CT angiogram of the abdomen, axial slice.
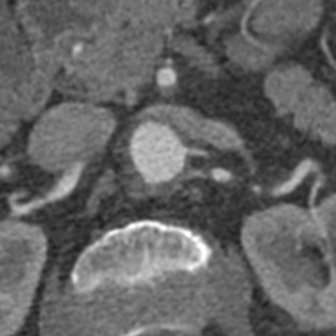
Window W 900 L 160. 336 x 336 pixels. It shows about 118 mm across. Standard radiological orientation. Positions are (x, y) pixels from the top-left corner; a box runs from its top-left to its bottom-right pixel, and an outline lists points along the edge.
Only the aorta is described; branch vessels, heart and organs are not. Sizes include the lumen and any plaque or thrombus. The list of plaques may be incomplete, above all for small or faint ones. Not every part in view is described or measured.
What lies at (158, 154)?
Contrast-filled lumen of the abdominal aorta.
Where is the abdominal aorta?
(132, 124)-(186, 190).
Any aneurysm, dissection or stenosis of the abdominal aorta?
Single lumen, without aneurysm or stenosis.
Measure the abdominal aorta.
24 x 19 mm.
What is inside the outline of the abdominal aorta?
Contrast-filled lumen: outline (147, 124) (165, 126) (185, 149) (182, 167) (170, 178) (157, 182) (145, 180) (132, 154) (133, 136), near 340 HU. Non-calcified wall material: (139, 175), on the right posterior side; (163, 185), on the posterior side.